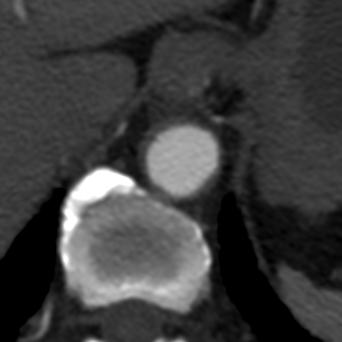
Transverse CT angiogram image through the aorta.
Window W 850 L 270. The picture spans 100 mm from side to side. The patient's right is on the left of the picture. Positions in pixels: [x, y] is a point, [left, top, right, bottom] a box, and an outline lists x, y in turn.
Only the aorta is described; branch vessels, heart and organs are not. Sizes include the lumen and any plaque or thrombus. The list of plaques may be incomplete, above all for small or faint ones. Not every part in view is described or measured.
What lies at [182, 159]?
Contrast-filled lumen of the aorta.
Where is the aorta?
Outline [169, 117, 199, 122, 220, 152, 215, 183, 192, 199, 161, 194, 140, 164, 145, 134].
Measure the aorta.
Diameter about 24 mm.
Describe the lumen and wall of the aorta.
Contrast-filled lumen: outline [174, 126, 196, 126, 208, 131, 218, 146, 215, 169, 196, 190, 180, 197, 157, 185, 147, 171, 147, 150, 160, 133], about 400 HU. Non-calcified plaque or thrombus: outline [169, 117, 187, 117, 191, 123, 160, 132, 146, 150, 146, 165, 141, 165, 140, 146, 145, 134], along the right anterior wall; [210, 181], on the left posterior side.
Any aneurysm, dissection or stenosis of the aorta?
No aneurysm, dissection or stenosis.